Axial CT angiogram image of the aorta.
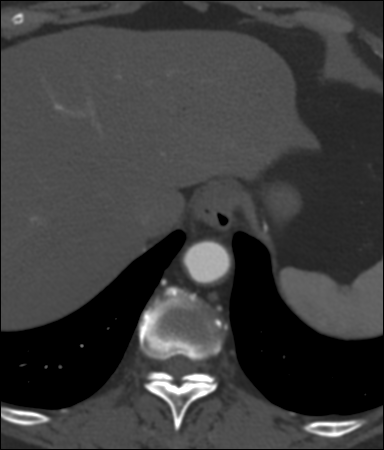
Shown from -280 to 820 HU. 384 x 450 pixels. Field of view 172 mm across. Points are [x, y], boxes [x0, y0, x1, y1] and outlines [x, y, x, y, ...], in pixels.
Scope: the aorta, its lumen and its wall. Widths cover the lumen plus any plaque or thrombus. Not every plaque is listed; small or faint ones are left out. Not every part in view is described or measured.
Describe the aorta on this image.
Aorta: [183, 240, 230, 282]
- finding: single lumen, without aneurysm or stenosis
- size: about 20 mm across
- contrast-filled lumen: near 470 HU